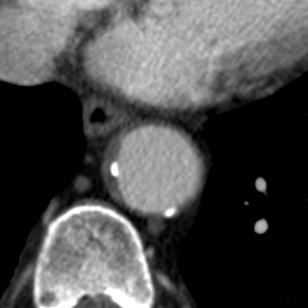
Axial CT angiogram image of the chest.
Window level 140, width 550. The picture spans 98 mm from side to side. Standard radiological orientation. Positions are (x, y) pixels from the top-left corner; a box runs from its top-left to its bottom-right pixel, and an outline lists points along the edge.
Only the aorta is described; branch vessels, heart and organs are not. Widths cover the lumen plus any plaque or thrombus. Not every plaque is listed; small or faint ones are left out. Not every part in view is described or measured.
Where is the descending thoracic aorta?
(108, 127)-(198, 216).
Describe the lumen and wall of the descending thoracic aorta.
Contrast-filled lumen: near 220 HU. Calcified plaque: (114, 171), on the right side; (169, 212), along the left posterior wall.
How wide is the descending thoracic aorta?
About 29 mm across.
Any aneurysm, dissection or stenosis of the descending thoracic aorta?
Not aneurysmal, dissected or narrowed.